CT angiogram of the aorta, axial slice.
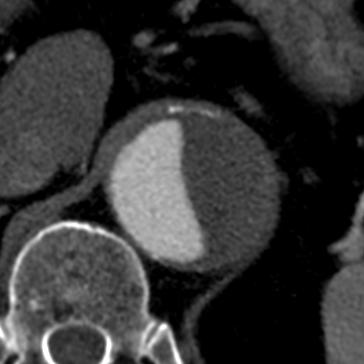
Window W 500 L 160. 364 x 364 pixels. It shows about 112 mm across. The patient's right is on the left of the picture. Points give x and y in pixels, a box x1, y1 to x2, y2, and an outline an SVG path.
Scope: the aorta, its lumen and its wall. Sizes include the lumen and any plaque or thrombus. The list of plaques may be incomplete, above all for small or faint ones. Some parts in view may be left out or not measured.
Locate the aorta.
Outline M166 105L181 109L204 107L230 120L252 140L265 166L267 208L261 225L238 252L210 265H175L155 258L127 232L114 206L109 171L127 140L143 124L156 118Z.
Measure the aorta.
Measuring 50 by 48 mm.
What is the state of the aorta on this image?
Aneurysmal dilatation.
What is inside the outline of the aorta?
Lumen: (x=150, y=196), along the right wall, about 240 HU. Non-calcified plaque or thrombus: (x=222, y=178), along the left wall.